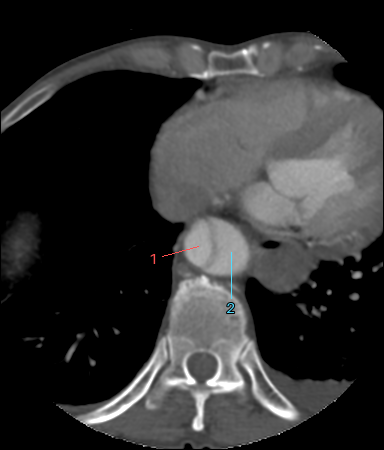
CT angiography of the chest, axial slice.
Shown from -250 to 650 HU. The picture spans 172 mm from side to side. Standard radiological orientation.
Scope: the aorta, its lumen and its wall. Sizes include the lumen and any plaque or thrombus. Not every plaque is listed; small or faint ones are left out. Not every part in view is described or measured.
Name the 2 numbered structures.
1. True lumen of the descending aorta.
2. False lumen of the descending aorta.
Dissection of the descending aorta.